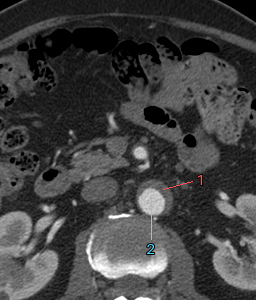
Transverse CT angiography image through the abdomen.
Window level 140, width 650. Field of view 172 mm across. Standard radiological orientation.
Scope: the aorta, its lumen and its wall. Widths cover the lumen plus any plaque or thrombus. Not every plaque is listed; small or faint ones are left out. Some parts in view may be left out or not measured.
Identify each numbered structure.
1. False lumen of the abdominal aorta.
2. True lumen of the abdominal aorta.
Dissection of the abdominal aorta.